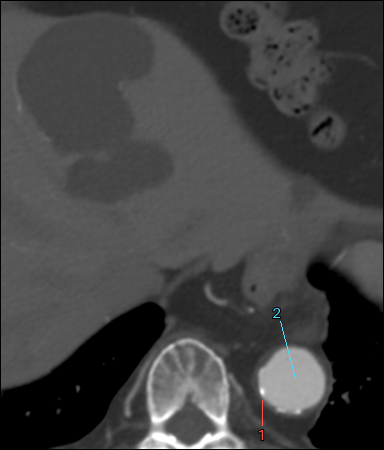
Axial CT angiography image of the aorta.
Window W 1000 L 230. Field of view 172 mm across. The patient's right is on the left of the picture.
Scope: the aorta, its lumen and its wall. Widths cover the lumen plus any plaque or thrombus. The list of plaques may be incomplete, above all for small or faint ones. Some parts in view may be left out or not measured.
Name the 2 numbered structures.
1. Calcified plaque in the aorta.
2. Lumen of the aorta.
Mild dilatation of the aorta. Atherosclerosis, with calcified and non-calcified wall material.